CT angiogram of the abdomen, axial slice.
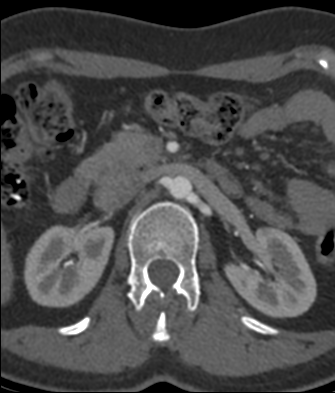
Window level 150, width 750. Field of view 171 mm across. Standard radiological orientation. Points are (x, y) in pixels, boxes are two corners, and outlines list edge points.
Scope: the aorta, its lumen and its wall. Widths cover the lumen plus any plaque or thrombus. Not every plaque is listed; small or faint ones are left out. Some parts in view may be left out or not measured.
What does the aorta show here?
Abdominal aorta outline (177, 177) (185, 178) (189, 182) (190, 194) (187, 197) (176, 197) (170, 191) (168, 181): unremarkable, 13 x 10 mm.